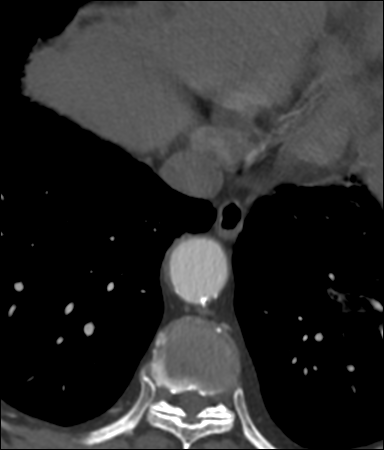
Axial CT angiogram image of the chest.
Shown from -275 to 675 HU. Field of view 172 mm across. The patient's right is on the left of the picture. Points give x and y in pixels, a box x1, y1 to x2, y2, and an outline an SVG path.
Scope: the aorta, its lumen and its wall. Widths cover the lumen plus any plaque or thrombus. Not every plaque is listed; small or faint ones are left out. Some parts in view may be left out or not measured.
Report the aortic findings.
[{"segment": "descending aorta", "location": "x1=171 y1=239 x2=225 y2=302", "finding": "single lumen, without aneurysm or stenosis", "size": "measuring 29 by 25 mm", "patent lumen": "about 350 HU", "wall calcification": "(x=203, y=300), on the posterior side"}]